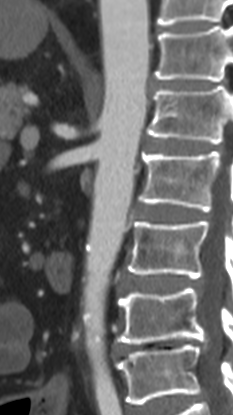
Sagittal CT angiogram reformat of the abdominal aorta.
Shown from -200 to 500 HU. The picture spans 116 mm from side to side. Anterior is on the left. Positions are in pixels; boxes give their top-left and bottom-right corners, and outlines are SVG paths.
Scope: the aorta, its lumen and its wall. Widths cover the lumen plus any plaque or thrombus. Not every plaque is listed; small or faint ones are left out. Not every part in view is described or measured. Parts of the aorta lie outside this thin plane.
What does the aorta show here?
Aorta from the descending thoracic part to the abdominal part outline M100 0L147 5L146 110L123 248L107 277L103 361L116 393H92L93 360L80 338H70L80 320L99 166L93 150L105 98Z: no aneurysm, dissection or stenosis, greatest width here about 22 mm. Non-calcified wall material: (x=82, y=298); outline M80 320L87 326L84 340L78 330Z; (x=93, y=386). Calcified plaque: (x=86, y=316); (x=88, y=247).